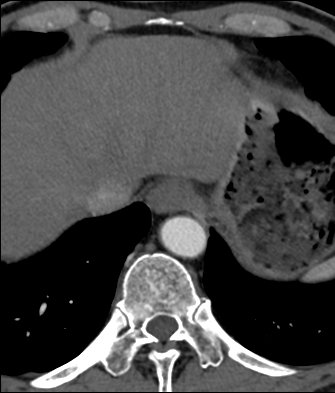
Axial CT angiogram image of the aorta.
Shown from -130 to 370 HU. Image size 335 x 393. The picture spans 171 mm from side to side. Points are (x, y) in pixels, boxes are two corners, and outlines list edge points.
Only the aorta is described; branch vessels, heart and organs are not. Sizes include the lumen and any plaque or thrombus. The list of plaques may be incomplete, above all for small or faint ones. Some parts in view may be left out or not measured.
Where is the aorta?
(162, 217)-(205, 254).
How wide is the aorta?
23 x 19 mm.
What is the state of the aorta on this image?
No aneurysm, dissection or stenosis.
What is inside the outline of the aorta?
Contrast-filled lumen: about 250 HU.